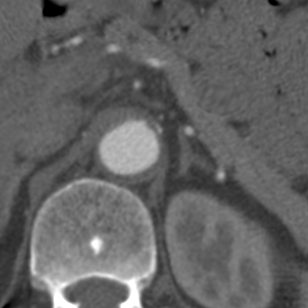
CT angiography of the aorta, axial slice.
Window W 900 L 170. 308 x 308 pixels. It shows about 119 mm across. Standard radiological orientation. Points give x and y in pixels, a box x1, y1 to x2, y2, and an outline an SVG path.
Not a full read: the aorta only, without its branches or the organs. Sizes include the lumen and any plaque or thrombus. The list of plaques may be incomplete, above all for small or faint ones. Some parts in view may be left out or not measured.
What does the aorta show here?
Aorta outline M125 109L150 112L167 131L169 153L166 163L146 181H119L109 175L97 159L95 139L99 128L109 116Z: wider than usual, measuring 29 by 28 mm. Patent lumen: outline M127 121L145 123L153 131L157 140V156L148 167L122 174L111 170L102 161L99 147L108 133Z, near 350 HU. Non-calcified plaque or thrombus: (x=116, y=120), along the anterior wall; (x=161, y=160), along the left posterior wall.